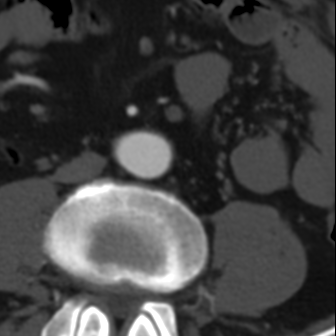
Axial CT angiogram image of the abdomen.
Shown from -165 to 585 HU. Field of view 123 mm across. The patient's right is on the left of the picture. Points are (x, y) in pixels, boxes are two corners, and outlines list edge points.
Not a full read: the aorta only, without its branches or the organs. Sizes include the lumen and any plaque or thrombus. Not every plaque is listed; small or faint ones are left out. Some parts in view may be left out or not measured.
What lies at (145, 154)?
Patent lumen of the abdominal aorta.
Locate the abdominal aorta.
Outline (132, 133) (151, 133) (168, 144) (168, 165) (158, 175) (137, 175) (120, 162) (118, 145).
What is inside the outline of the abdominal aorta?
Patent lumen: near 330 HU.
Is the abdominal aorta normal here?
No aneurysm, dissection or stenosis.
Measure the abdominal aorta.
Measuring 20 by 16 mm.